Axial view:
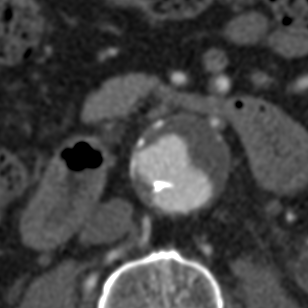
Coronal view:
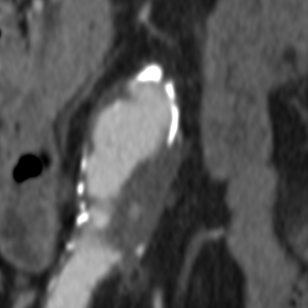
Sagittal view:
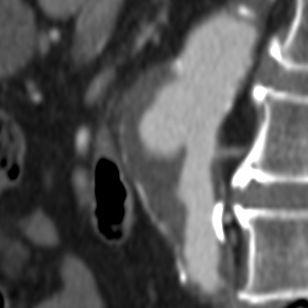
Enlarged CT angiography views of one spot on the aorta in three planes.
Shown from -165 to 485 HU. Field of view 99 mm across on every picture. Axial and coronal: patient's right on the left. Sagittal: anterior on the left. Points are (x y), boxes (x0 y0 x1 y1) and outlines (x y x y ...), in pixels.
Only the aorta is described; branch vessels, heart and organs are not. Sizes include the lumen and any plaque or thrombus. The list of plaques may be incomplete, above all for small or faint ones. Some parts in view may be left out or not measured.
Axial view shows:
Abdominal aorta (130 120 225 211): aneurysmal dilatation, about 30 mm across. Lumen: outline (169 136 176 136 183 143 188 167 206 178 208 196 195 207 164 209 155 202 155 196 165 190 172 191 176 185 164 177 149 180 138 170 140 152). Non-calcified wall material: (142 183), on the right posterior side; outline (168 120 194 120 215 133 213 142 222 145 225 151 225 177 215 196 209 196 207 178 189 166 186 147 176 135 147 145 149 137 160 132), on the left anterior side. Wall calcification: (158 185), on the right posterior side.
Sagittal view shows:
Abdominal aorta (189 18 254 52): single lumen, without aneurysm or stenosis, cut off-center by this plane.
Abdominal aorta (120 45 249 231): aneurysmal dilatation, up to about 30 mm wide on this picture. Lumen: (189 110). Non-calcified wall material: (161 173); (216 184).
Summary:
Aneurysm of the abdominal aorta. Calcified plaque and non-calcified plaque or thrombus.